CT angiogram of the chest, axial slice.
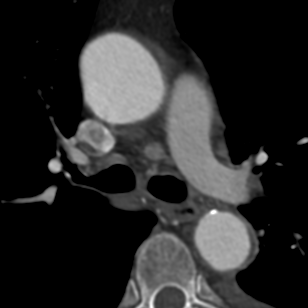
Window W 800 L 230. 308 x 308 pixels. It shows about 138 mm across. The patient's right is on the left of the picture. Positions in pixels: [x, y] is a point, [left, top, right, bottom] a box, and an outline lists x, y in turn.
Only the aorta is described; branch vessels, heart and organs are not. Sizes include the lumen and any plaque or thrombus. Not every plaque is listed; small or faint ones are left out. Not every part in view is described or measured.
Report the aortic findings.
Ascending aorta [81, 34, 164, 123]: borderline calibre; not dissected or narrowed, about 39 mm across. Contrast-filled lumen: about 380 HU.
Descending thoracic aorta [195, 209, 250, 269]: single lumen, without aneurysm or stenosis, 28 x 24 mm. Calcified plaque: [213, 212], on the anterior side.